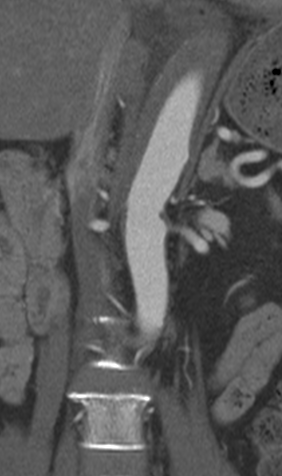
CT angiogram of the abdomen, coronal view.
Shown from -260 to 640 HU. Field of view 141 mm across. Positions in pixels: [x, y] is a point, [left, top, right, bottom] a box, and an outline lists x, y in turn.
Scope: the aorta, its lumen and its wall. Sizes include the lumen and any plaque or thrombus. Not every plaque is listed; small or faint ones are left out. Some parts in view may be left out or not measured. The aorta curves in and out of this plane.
FINDINGS
Aorta from the diaphragm to the abdominal part outline [188, 77, 197, 78, 199, 94, 187, 140, 187, 159, 158, 212, 158, 217, 166, 228, 162, 247, 166, 270, 166, 301, 158, 326, 151, 331, 145, 331, 145, 327, 141, 326, 137, 311, 139, 306, 127, 252, 127, 202, 163, 107, 181, 81]: single lumen, without aneurysm or stenosis, greatest width here about 20 mm.
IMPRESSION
No aneurysm, dissection or stenosis here.